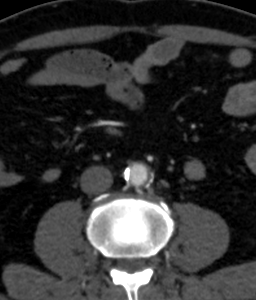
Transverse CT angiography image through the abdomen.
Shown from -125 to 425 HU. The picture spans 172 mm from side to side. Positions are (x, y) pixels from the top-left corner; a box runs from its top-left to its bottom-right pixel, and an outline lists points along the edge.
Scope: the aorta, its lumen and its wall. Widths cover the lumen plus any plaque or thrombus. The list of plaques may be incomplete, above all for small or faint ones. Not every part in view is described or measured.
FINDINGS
Abdominal aorta outline (134, 163) (144, 163) (151, 168) (152, 180) (147, 186) (135, 187) (126, 183) (124, 171) (128, 166): single lumen, without aneurysm or stenosis, measuring 20 by 17 mm. Contrast-filled lumen: outline (134, 163) (143, 165) (147, 172) (146, 180) (137, 187) (131, 183) (127, 184) (127, 181) (130, 179) (130, 167). Wall calcification: (127, 173), along the right wall.
Impression:
No aneurysm, dissection or stenosis here. Atherosclerosis, with aortic wall calcification.